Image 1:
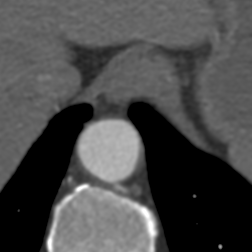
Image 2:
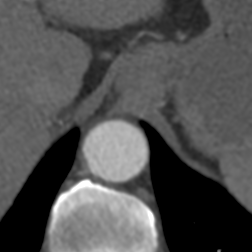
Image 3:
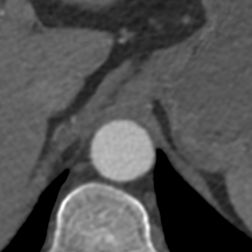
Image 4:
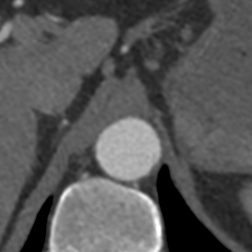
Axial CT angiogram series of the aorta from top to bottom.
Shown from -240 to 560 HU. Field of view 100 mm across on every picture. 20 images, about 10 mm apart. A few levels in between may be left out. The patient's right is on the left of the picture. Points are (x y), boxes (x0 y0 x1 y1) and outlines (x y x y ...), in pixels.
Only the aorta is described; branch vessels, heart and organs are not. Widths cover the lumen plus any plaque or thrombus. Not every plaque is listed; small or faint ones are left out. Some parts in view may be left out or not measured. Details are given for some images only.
Image 4. Aorta (97 119 159 177): unremarkable, measuring 25 by 23 mm.
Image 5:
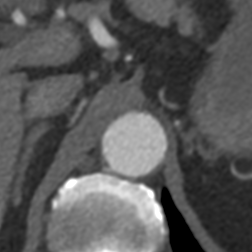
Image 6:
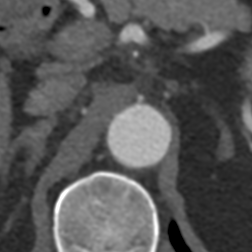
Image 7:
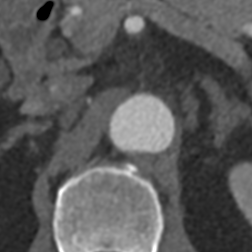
Image 5. Aorta (104 114 166 174): unremarkable, 25 x 23 mm.
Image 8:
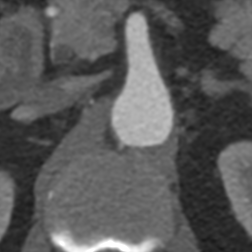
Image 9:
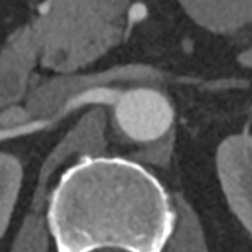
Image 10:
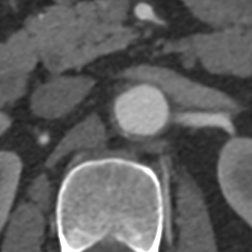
Image 8. Aorta (112 79 171 144): wider than usual, measuring 27 by 24 mm.
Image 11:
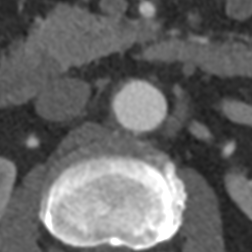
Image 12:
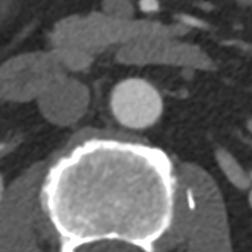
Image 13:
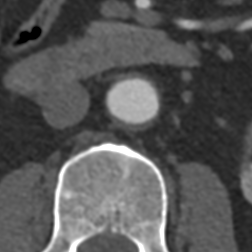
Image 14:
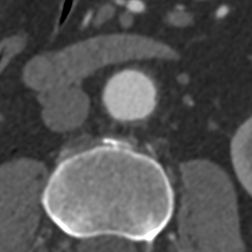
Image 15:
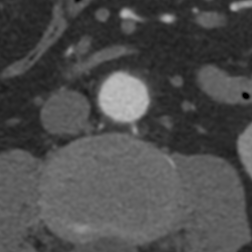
Image 12. Abdominal aorta (112 80 159 125): unremarkable, measuring 19 by 18 mm.
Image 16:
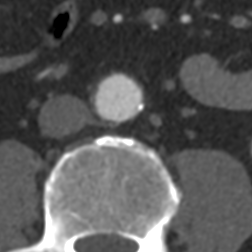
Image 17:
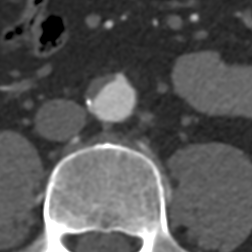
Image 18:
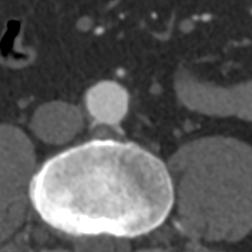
Image 16. Abdominal aorta (97 75 142 118): not aneurysmal, dissected or narrowed, 18 x 17 mm. Wall calcification: (140 107), along the left wall.
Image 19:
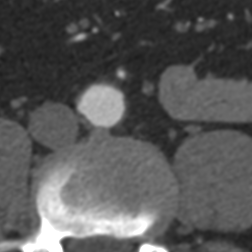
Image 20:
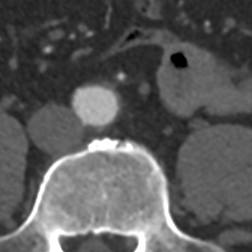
Image 19. Abdominal aorta (80 87 122 125): unremarkable, diameter about 16 mm.
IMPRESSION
Mild dilatation of the aorta, seen on image 8. No dissection or stenosis on these images. Calcified plaque and non-calcified plaque or thrombus.